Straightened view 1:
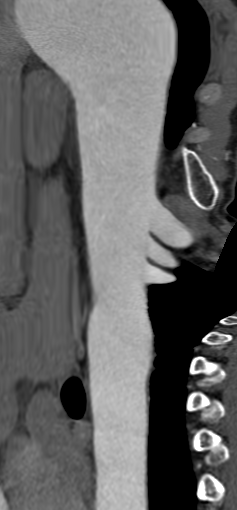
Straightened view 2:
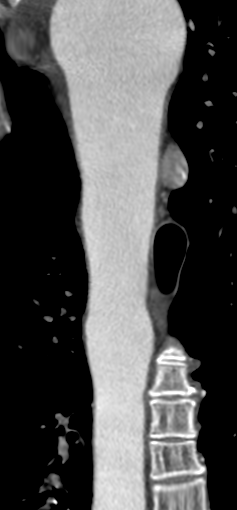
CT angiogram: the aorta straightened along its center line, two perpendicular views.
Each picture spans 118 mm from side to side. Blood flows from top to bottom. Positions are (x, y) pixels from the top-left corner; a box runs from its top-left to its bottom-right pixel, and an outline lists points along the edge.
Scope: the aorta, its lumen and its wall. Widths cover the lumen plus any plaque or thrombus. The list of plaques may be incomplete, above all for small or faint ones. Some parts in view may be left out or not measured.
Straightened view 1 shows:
Ascending aorta outline (73, 0) (158, 0) (171, 16) (175, 30) (174, 63) (164, 92) (154, 182) (155, 196) (166, 209) (122, 199) (94, 185) (81, 173) (77, 105) (73, 91) (65, 83) (65, 78) (34, 51) (23, 37) (25, 34) (21, 34) (47, 21): aneurysm, only partly in this plane.
Aorta from the arch to the descending thoracic part outline (81, 176) (122, 200) (171, 212) (164, 236) (158, 242) (162, 251) (155, 262) (148, 260) (154, 265) (151, 282) (144, 285) (153, 351) (146, 403) (146, 509) (94, 509) (97, 470) (87, 337) (94, 303): mild dilatation, greatest width here about 35 mm.
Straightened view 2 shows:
Ascending aorta outline (59, 0) (174, 0) (177, 2) (185, 28) (184, 41) (180, 59) (175, 67) (175, 76) (169, 82) (169, 87) (163, 91) (166, 93) (160, 124) (155, 190) (82, 203) (83, 179) (77, 158) (69, 81) (66, 77) (67, 73) (56, 60) (53, 50) (52, 19): aneurysmal, cut off-center by this plane.
Aorta from the arch to the descending thoracic part outline (152, 190) (155, 191) (154, 223) (147, 258) (145, 307) (154, 337) (143, 393) (145, 509) (93, 509) (95, 389) (82, 336) (88, 315) (90, 274) (82, 229) (81, 207) (86, 202) (89, 204) (126, 195) (134, 196): mildly dilated, up to about 35 mm wide on this picture.
Conclusion:
Aneurysm of the ascending aorta. Mild dilatation of the aortic arch and descending aorta.